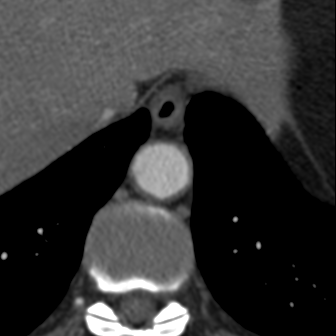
Transverse CT angiography image through the chest.
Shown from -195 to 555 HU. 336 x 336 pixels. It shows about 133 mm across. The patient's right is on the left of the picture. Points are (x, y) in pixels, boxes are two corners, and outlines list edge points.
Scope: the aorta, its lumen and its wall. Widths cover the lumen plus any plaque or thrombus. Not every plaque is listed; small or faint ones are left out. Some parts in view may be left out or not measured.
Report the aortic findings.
Descending aorta (132, 144)-(189, 203): not aneurysmal, dissected or narrowed, 24 x 23 mm. Contrast-filled lumen: near 300 HU. Non-calcified plaque or thrombus: outline (135, 183) (157, 199) (170, 197) (182, 188) (184, 192) (170, 203) (153, 203) (136, 191), along the posterior wall, about 40 HU.